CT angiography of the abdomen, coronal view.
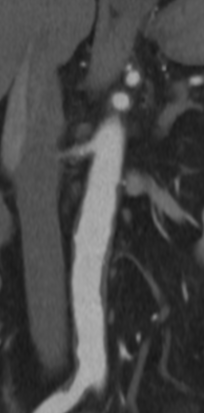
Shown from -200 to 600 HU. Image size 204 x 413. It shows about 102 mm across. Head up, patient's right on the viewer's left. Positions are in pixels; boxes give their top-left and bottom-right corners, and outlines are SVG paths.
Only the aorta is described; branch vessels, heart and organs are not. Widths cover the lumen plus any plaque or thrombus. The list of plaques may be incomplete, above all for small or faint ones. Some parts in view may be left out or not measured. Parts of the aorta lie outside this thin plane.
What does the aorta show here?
Abdominal aorta outline M111 118H116L122 128V157L115 189L113 212L116 221L104 280L106 372L99 389L65 392L64 386L76 377L77 372L72 316V239L94 162L90 141Z: not aneurysmal, dissected or narrowed, greatest width here about 20 mm. Non-calcified wall material: (x=102, y=288); (x=107, y=255); (x=114, y=219).